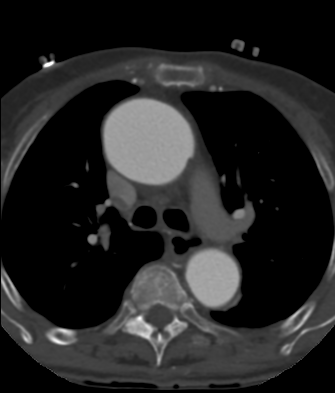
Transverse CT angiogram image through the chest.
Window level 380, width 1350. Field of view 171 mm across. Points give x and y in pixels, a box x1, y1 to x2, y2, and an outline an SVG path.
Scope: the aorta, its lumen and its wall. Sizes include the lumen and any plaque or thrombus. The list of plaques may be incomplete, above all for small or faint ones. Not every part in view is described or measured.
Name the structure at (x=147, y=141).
Contrast-filled lumen of the ascending aorta.
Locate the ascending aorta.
Outline M132 100H154L163 103L177 111L188 124L193 139V152L186 159L181 171L169 181L152 184L134 180L119 172L107 157L105 150L107 118L120 105Z.
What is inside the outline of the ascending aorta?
Contrast-filled lumen: about 530 HU.
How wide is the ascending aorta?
About 45 mm across.
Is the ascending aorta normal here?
Aneurysmal dilatation.
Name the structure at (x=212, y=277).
Contrast-filled lumen of the descending thoracic aorta.
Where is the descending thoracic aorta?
Outline M203 250H218L228 255L236 266L237 286L235 291L228 300L217 306H208L199 300L187 282V265L196 253Z.
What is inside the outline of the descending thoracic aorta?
Contrast-filled lumen: near 560 HU.
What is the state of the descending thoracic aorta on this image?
Not aneurysmal, dissected or narrowed.
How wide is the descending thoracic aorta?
About 28 mm across.